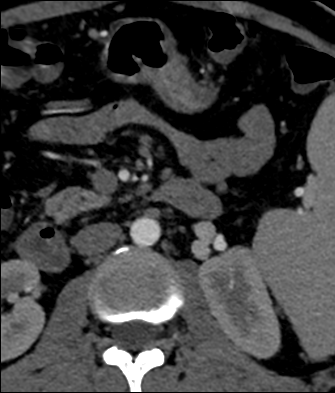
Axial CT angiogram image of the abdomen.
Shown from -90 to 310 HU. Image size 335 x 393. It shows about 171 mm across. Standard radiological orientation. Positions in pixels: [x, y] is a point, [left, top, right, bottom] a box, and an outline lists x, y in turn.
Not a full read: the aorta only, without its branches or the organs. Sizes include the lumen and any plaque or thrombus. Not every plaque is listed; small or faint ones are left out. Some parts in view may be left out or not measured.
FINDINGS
Abdominal aorta [131, 219, 158, 244]: no aneurysm, dissection or stenosis, 14 x 13 mm.
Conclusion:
No aneurysm, dissection or stenosis here.